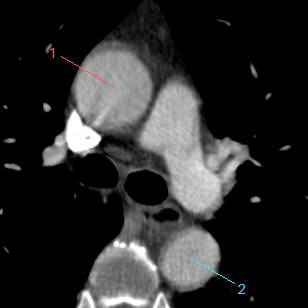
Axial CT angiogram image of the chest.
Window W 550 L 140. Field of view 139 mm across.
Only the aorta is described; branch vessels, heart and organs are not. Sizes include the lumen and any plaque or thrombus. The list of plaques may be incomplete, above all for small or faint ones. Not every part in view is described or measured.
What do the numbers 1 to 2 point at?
1. Contrast-filled lumen of the ascending aorta.
2. Contrast-filled lumen of the descending aorta.
No aneurysm, dissection or stenosis here.